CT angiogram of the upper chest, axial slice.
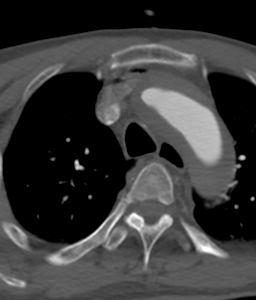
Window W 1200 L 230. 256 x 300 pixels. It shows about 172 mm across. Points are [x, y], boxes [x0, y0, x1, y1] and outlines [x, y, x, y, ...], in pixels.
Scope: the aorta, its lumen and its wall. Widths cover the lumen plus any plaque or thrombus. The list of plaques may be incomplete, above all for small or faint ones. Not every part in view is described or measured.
Aorta:
Aortic arch outline [157, 72, 176, 75, 207, 96, 210, 99, 209, 108, 218, 127, 228, 132, 233, 145, 234, 172, 229, 183, 218, 194, 208, 195, 200, 191, 182, 152, 172, 140, 152, 127, 134, 106, 133, 91, 138, 81, 145, 74]: non-enhancing wall thickening beside the lumen, seen along its length, about 38 mm in width. Patent lumen: outline [152, 87, 181, 93, 205, 106, 212, 112, 217, 122, 221, 139, 221, 154, 215, 162, 208, 164, 202, 161, 196, 155, 185, 137, 156, 109, 148, 105, 141, 98, 142, 92], taking 45% of the vessel's area. Wall thickening: [210, 181], near 70 HU.
Impression:
Non-enhancing wall thickening of the aortic arch.